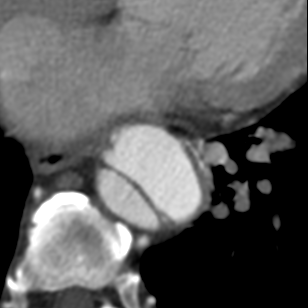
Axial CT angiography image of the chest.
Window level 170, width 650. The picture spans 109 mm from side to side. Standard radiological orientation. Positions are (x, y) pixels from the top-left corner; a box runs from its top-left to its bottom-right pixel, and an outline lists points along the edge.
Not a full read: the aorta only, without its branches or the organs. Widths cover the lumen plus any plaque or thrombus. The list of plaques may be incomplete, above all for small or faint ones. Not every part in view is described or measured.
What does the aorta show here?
[{"segment": "descending aorta", "location": "(96, 131)-(211, 228)", "finding": "dissection", "size": "short axis about 34 mm (oblique cut)", "true lumen": "(120, 195), on the right posterior side", "false lumen": "outline (157, 131) (167, 131) (184, 141) (182, 146) (201, 184) (201, 205) (184, 222) (174, 222) (165, 217) (140, 186) (104, 154) (115, 144), about 380 HU"}]